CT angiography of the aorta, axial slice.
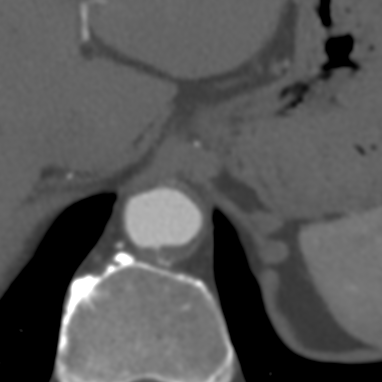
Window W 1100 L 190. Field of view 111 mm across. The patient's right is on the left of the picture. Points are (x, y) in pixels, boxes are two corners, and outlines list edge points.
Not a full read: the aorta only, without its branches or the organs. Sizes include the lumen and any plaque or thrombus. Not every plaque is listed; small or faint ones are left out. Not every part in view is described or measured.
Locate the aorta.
Outline (169, 180) (178, 180) (196, 194) (209, 209) (209, 218) (204, 225) (204, 239) (192, 253) (174, 262) (152, 262) (125, 230) (125, 201) (141, 185) (158, 187).
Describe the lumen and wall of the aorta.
Contrast-filled lumen: outline (155, 187) (173, 187) (183, 192) (202, 213) (197, 234) (181, 246) (141, 248) (125, 230) (127, 201). Non-calcified wall material: outline (200, 230) (204, 231) (202, 243) (174, 262) (152, 262) (141, 253) (142, 249) (181, 247), along the posterior wall, about 50 HU.
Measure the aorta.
25 x 24 mm.
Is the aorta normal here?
Single lumen, without aneurysm or stenosis.